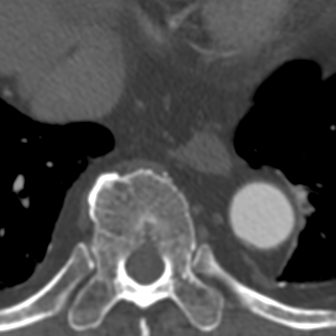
Transverse CT angiogram image through the chest.
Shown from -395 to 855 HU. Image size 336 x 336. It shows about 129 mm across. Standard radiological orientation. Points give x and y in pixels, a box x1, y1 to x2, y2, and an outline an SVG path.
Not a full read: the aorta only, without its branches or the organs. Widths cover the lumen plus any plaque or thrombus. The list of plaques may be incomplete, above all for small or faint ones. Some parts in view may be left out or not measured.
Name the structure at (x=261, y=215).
Contrast-filled lumen of the descending aorta.
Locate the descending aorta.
x1=232 y1=185 x2=291 y2=245.
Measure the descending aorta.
About 24 mm across.
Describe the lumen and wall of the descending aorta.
Contrast-filled lumen: about 480 HU.
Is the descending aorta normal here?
Single lumen, without aneurysm or stenosis.